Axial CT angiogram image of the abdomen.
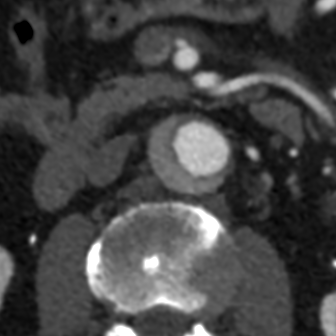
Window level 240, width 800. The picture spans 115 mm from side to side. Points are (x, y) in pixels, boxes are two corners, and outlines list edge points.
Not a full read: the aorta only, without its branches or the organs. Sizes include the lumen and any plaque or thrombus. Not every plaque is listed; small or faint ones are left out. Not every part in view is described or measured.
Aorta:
Abdominal aorta (153, 110)-(232, 191): dissected, with a true and a false lumen, measuring 31 by 25 mm. True lumen: outline (192, 120) (210, 124) (226, 140) (228, 158) (210, 177) (201, 175) (188, 183) (174, 169) (178, 159) (172, 140) (180, 136) (178, 128), about 430 HU. False lumen: (166, 170), on the right posterior side, near 190 HU. Non-calcified plaque or thrombus: outline (186, 112) (198, 114) (201, 120) (192, 119) (182, 125) (174, 123) (165, 131) (159, 130) (159, 124) (169, 116) (181, 116), on the anterior side; outline (227, 162) (232, 163) (230, 174) (213, 181) (212, 176), on the left posterior side.
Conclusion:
Dissection of the abdominal aorta.